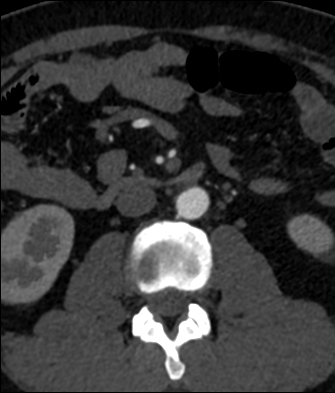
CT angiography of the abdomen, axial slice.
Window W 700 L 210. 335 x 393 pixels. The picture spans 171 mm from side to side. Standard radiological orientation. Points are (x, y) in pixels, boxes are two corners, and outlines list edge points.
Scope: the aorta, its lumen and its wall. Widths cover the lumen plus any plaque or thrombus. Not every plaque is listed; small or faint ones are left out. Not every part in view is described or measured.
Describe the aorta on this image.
Abdominal aorta: (177, 187)-(207, 218)
- finding: no aneurysm, dissection or stenosis
- size: 18 x 15 mm
- patent lumen: near 340 HU